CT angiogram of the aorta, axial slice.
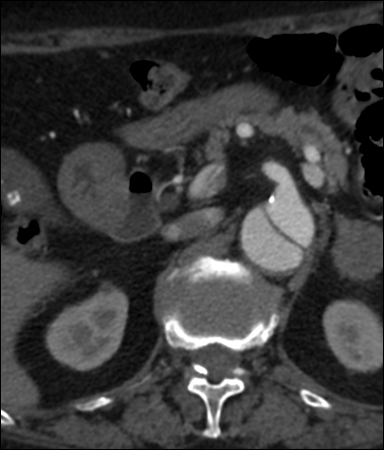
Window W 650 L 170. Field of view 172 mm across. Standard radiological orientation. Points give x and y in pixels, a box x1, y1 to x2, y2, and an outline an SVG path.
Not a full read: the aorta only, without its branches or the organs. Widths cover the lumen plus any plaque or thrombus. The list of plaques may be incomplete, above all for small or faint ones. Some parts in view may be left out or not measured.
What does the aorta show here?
[{"segment": "aorta", "location": "x1=242 y1=200 x2=312 y2=269", "finding": "dissected, with a true and a false lumen", "size": "diameter about 32 mm", "true lumen": "outline M277 200H298L306 208L312 222V235L306 245L298 243L270 218L267 205L271 206Z, along the left anterior wall", "false lumen": "outline M256 209L261 210L276 234L300 249V259L296 266L285 269L261 266L252 260L243 248V225L246 218Z, along the right posterior wall, near 240 HU", "wall calcification": "(x=271, y=200), along the anterior wall"}]